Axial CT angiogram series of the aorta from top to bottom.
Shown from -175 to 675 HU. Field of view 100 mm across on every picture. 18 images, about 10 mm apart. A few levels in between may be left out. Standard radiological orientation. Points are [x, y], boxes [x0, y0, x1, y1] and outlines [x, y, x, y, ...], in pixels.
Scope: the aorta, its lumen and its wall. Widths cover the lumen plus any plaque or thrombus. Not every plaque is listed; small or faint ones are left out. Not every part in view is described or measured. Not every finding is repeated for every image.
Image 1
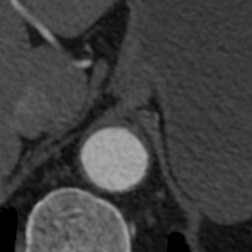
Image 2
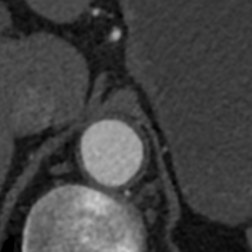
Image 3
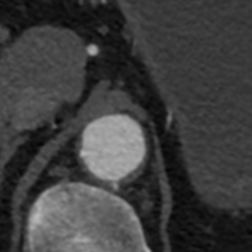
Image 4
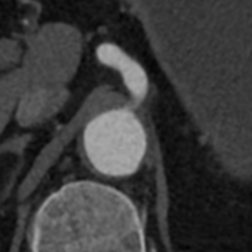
Image 2. Aorta outline [109, 113, 122, 113, 132, 118, 149, 144, 148, 163, 137, 175, 119, 185, 105, 185, 93, 180, 81, 169, 76, 159, 78, 140, 99, 118]: single lumen, without aneurysm or stenosis, diameter about 28 mm. Patent lumen: [118, 152]. Non-calcified wall material: [79, 157], on the right side; [131, 123], along the left anterior wall.
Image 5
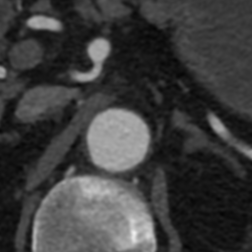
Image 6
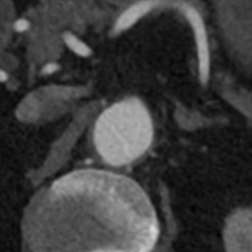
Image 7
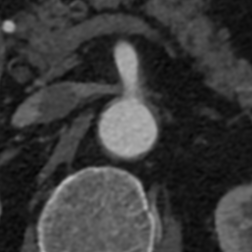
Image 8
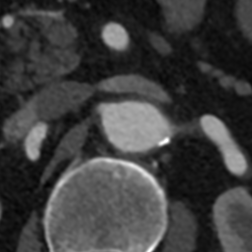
Image 5. Aorta outline [110, 108, 133, 112, 143, 121, 148, 131, 148, 146, 144, 156, 125, 170, 107, 170, 98, 166, 91, 159, 88, 148, 91, 122, 99, 113]: no aneurysm, dissection or stenosis, 25 x 24 mm.
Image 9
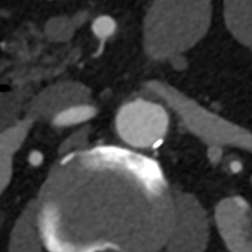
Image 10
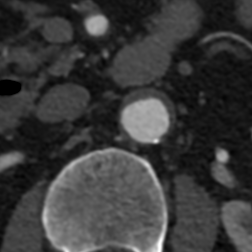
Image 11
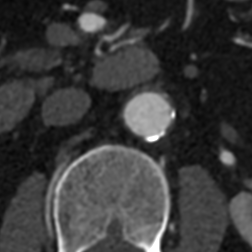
Image 9. Abdominal aorta outline [139, 91, 160, 95, 168, 108, 168, 124, 158, 148, 132, 146, 118, 134, 118, 111, 130, 95]: single lumen, without aneurysm or stenosis, about 22 mm across. Patent lumen: [141, 123]. Non-calcified wall material: [150, 97], along the anterior wall. Wall calcification: [158, 143], on the left posterior side.
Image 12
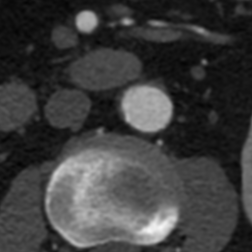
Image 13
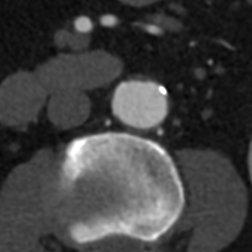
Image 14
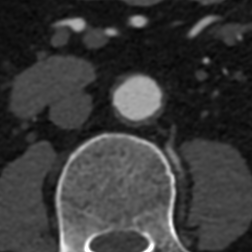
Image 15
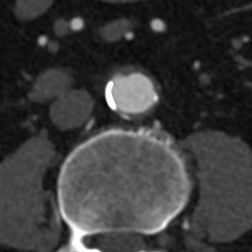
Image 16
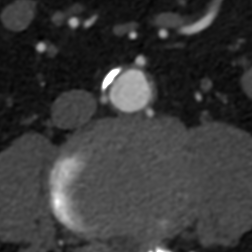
Image 16. Abdominal aorta outline [113, 68, 139, 71, 153, 87, 153, 97, 137, 111, 122, 111, 103, 87, 103, 77]: no aneurysm, dissection or stenosis, about 16 mm wide, cut at a slant. Patent lumen: [129, 95]. Wall calcification: [107, 81], along the right anterior wall.
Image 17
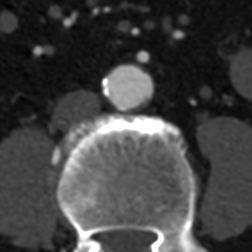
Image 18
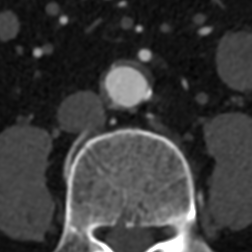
Image 17. Abdominal aorta outline [120, 66, 138, 68, 151, 83, 151, 92, 134, 106, 118, 107, 103, 93, 103, 80]: single lumen, without aneurysm or stenosis, 19 x 16 mm. Wall calcification: [105, 81], along the right wall.
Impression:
No aneurysm, dissection or stenosis on these images. Atherosclerosis, with calcified and non-calcified wall material.